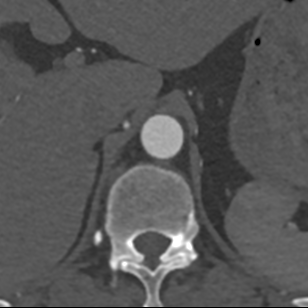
Transverse CT angiography image through the aorta.
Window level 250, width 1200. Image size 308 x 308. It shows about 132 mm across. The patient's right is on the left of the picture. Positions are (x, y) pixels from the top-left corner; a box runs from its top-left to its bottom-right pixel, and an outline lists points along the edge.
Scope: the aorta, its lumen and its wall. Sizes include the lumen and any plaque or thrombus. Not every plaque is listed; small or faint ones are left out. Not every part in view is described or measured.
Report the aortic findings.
Aorta outline (155, 114) (174, 117) (182, 129) (182, 145) (172, 157) (153, 157) (145, 150) (140, 139) (142, 125): normal, diameter about 19 mm.